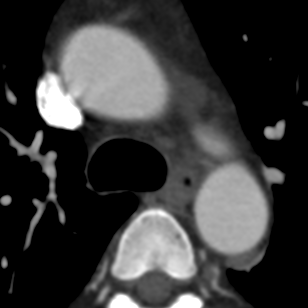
CT angiography of the chest, axial slice.
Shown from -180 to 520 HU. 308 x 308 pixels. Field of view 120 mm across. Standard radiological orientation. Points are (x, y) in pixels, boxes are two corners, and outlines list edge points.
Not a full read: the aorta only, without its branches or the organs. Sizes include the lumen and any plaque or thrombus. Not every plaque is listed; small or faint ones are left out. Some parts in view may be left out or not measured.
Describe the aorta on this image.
[{"segment": "ascending aorta", "location": "(61, 27)-(163, 116)", "finding": "not aneurysmal, dissected or narrowed", "size": "short axis about 32 mm (oblique cut)", "lumen": "near 290 HU"},
{"segment": "descending thoracic aorta", "location": "(195, 167)-(265, 252)", "finding": "normal", "size": "short axis about 27 mm (oblique cut)"}]